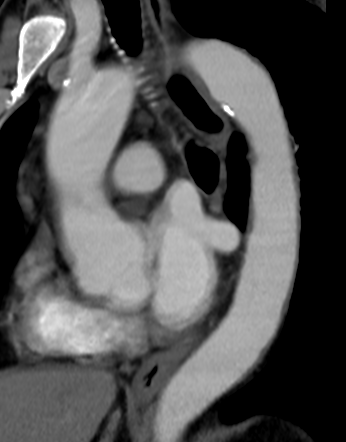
CT angiography, oblique sagittal view along the aortic arch.
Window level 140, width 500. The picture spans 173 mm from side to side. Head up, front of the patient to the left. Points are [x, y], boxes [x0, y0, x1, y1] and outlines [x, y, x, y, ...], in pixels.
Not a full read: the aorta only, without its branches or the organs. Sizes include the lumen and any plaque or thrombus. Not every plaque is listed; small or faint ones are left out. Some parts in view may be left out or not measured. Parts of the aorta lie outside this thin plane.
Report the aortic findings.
Ascending aorta [49, 69, 132, 250]: no dissection or stenosis seen; the true width is hard to judge on this cut, greatest width here about 33 mm.
Aorta from the arch to the diaphragm [157, 41, 302, 441]: not aneurysmal, dissected or narrowed, greatest width here about 27 mm. Non-calcified wall material: outline [274, 332, 276, 335, 269, 343, 264, 360, 247, 372, 248, 366, 252, 365, 259, 351]; outline [296, 256, 299, 257, 300, 262, 297, 266, 296, 277, 292, 281, 295, 286, 292, 288, 291, 299, 288, 301, 288, 310, 280, 321, 281, 327, 276, 330, 276, 321, 282, 302, 285, 300]; outline [291, 158, 294, 159, 297, 171, 300, 173, 298, 200, 295, 198, 291, 175]. Calcified plaque: [226, 108].